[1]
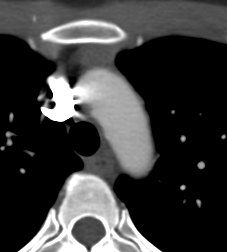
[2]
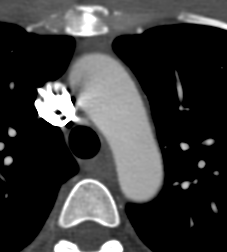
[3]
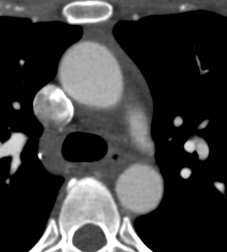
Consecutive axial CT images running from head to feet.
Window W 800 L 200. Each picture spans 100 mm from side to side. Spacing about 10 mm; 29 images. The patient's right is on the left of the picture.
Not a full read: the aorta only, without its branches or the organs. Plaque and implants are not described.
Images 1 to 3: ascending aorta, aortic arch and descending aorta.
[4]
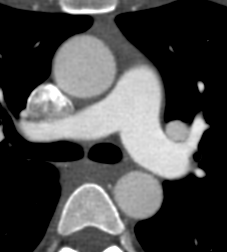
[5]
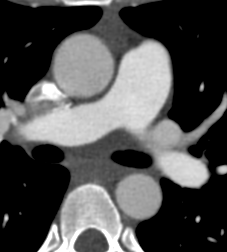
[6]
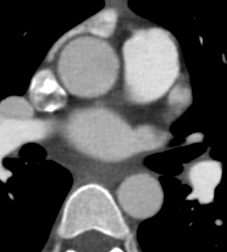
Images 4-6 pass through the ascending aorta and descending aorta.
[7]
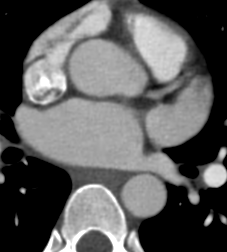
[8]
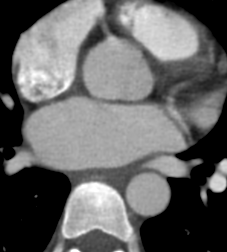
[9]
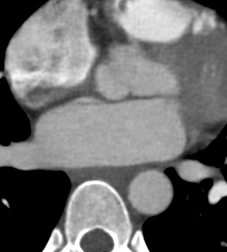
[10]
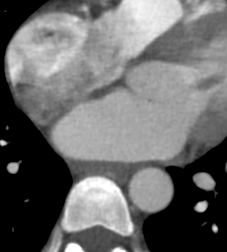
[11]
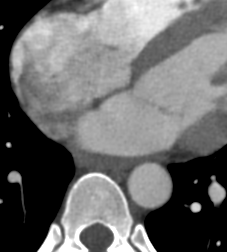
Images 7 to 11: proximal ascending aorta and descending aorta.
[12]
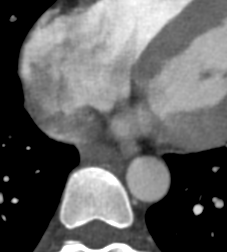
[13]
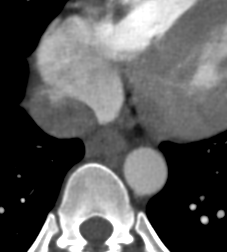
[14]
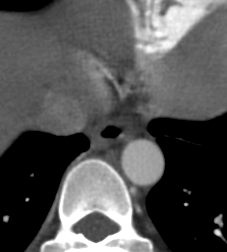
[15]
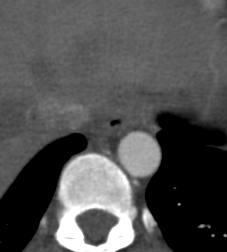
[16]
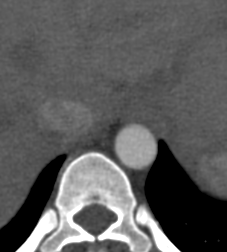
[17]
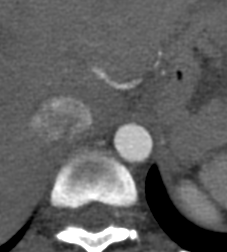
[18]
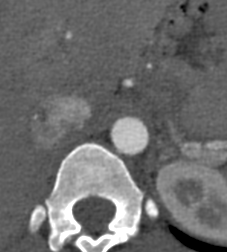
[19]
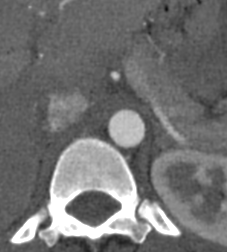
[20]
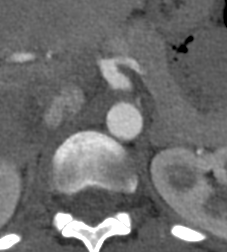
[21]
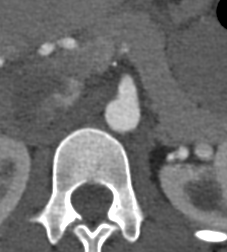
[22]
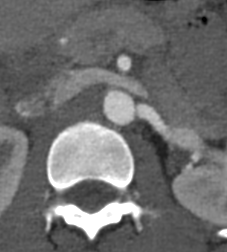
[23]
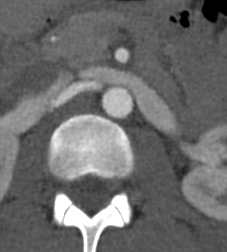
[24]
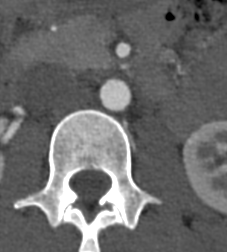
Images 20 to 24: abdominal aorta.
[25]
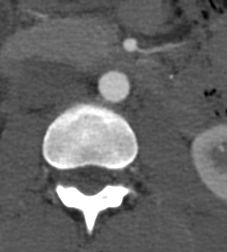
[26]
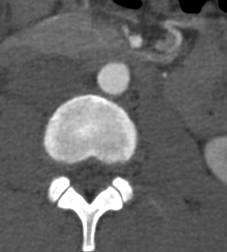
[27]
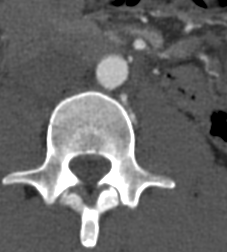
Images 25-27 pass through the abdominal aorta.
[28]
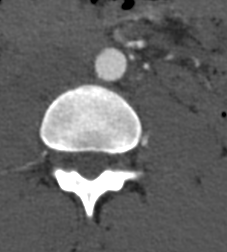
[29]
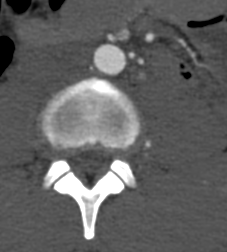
Images 28 to 29: abdominal aorta and aortic bifurcation.
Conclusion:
This is an arterial-phase CT angiogram. Attenuation in the aorta is near 330 HU. Normal aorta of an adult under 30.